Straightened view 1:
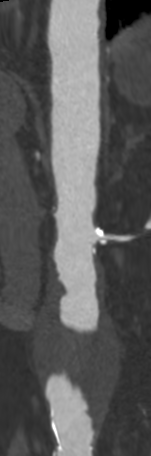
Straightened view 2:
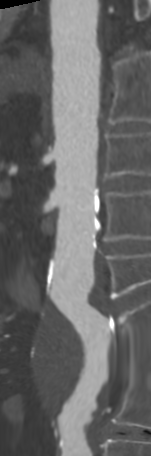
CT angiography: the aorta straightened along its center line, two perpendicular views.
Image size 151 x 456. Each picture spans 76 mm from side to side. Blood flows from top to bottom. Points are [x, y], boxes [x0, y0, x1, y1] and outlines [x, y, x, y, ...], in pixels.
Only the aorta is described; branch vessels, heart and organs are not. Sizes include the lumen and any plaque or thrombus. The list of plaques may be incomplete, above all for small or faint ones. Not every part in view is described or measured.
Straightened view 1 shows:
Aorta from the descending thoracic part to the abdominal part: outline [50, 0, 103, 1, 103, 52, 99, 55, 98, 65, 100, 155, 92, 219, 93, 224, 104, 231, 103, 239, 107, 243, 106, 246, 96, 244, 91, 248, 93, 250, 56, 241, 56, 220, 52, 209, 57, 206, 57, 198, 50, 154, 51, 57, 46, 35]
- finding: single lumen, without aneurysm or stenosis
- size: up to about 28 mm wide on this picture
- non-calcified plaque or thrombus: [101, 12]; [101, 31]
- calcified plaque: [100, 232]; [103, 241]
Abdominal aorta: outline [55, 242, 81, 250, 94, 248, 102, 275, 102, 305, 116, 341, 115, 392, 102, 412, 92, 455, 52, 454, 56, 439, 32, 355, 39, 314, 47, 305, 48, 260]
- finding: aneurysm
- size: up to about 40 mm wide on this picture
- lumen: outline [63, 371, 66, 372, 74, 386, 80, 387, 88, 405, 87, 412, 92, 419, 92, 428, 95, 433, 92, 445, 87, 448, 92, 455, 52, 454, 54, 451, 62, 454, 66, 448, 56, 422, 57, 410, 52, 400, 47, 400, 45, 387, 51, 373]; outline [55, 243, 81, 250, 87, 249, 93, 257, 97, 279, 95, 294, 99, 314, 97, 328, 91, 332, 78, 333, 64, 326, 59, 318, 59, 300, 64, 298, 66, 291, 57, 279, 56, 264, 52, 258]
- non-calcified plaque or thrombus: [88, 360]; [99, 287]
- calcified plaque: [54, 427]
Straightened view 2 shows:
Aorta from the descending thoracic part to the abdominal part: outline [50, 0, 101, 0, 101, 94, 97, 119, 100, 157, 97, 159, 96, 182, 100, 189, 98, 222, 102, 228, 96, 237, 97, 246, 55, 248, 58, 216, 49, 197, 55, 182, 55, 167, 45, 152, 55, 138, 51, 103]
- finding: no aneurysm, dissection or stenosis
- size: up to about 26 mm wide on this picture
- calcified plaque: [97, 204]
Abdominal aorta: outline [91, 245, 98, 247, 102, 261, 103, 308, 115, 324, 115, 366, 103, 416, 97, 421, 94, 452, 57, 455, 52, 420, 26, 359, 35, 349, 35, 331, 47, 309, 54, 249]
- finding: aneurysm
- size: up to about 41 mm wide on this picture
- lumen: [75, 282]
- non-calcified plaque or thrombus: [58, 358]; [96, 299]
- calcified plaque: [49, 277]; [94, 245]; [111, 323]
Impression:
Aneurysm of the abdominal aorta. Calcified and non-calcified wall material.